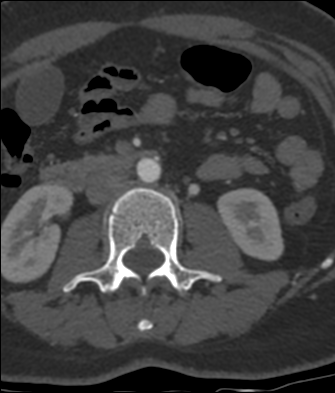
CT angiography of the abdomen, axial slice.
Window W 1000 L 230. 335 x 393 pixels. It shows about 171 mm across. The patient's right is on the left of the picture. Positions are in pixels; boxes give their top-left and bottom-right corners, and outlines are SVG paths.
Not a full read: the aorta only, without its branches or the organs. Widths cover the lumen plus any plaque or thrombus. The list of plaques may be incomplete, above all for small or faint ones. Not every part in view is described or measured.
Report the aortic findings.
Abdominal aorta outline M143 160H152L158 166V175L152 180H144L139 175V164Z: unremarkable, about 11 mm across. Lumen: about 380 HU.